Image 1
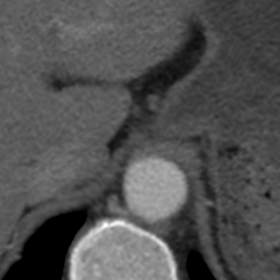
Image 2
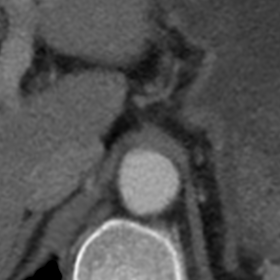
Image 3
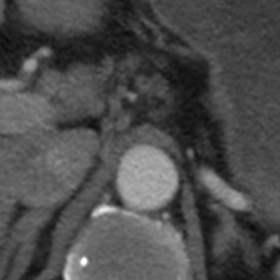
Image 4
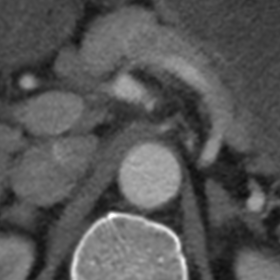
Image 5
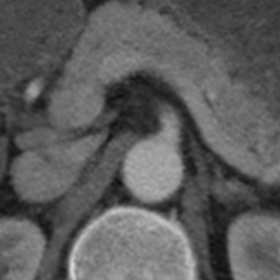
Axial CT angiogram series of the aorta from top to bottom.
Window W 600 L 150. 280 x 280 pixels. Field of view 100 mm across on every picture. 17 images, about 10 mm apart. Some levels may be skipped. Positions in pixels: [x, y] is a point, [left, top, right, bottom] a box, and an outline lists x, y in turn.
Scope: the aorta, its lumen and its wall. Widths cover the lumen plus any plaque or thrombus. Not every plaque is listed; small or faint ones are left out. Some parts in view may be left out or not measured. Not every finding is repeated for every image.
Image 1. Aorta outline [149, 158, 171, 163, 183, 175, 181, 202, 168, 215, 156, 219, 139, 215, 128, 204, 126, 190, 128, 169, 135, 162]: normal, about 21 mm across.
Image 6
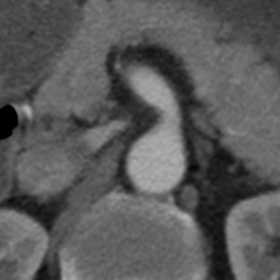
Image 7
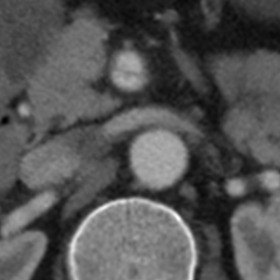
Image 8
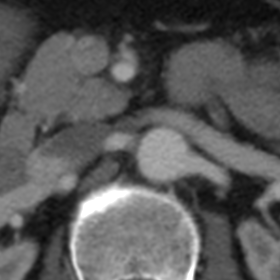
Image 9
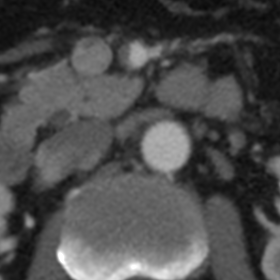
Image 7. Abdominal aorta outline [154, 132, 168, 132, 183, 147, 183, 166, 179, 174, 164, 185, 143, 181, 132, 161, 135, 142, 142, 135]: unremarkable, about 19 mm across.
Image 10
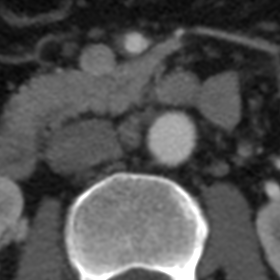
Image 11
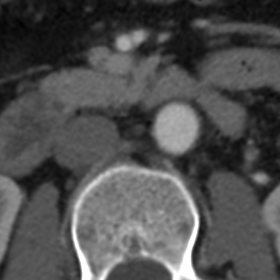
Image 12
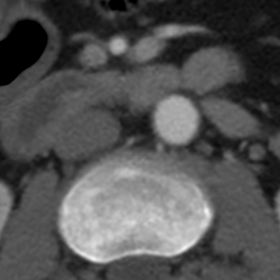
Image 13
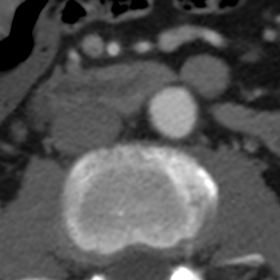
Image 10. Abdominal aorta outline [165, 115, 183, 115, 192, 126, 192, 146, 187, 155, 176, 162, 162, 161, 150, 147, 150, 130]: normal, measuring 18 by 15 mm.
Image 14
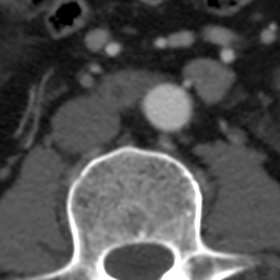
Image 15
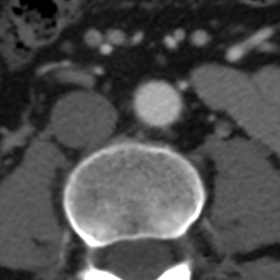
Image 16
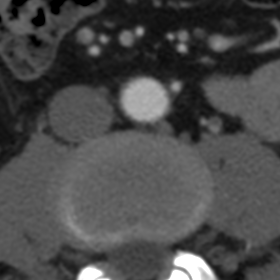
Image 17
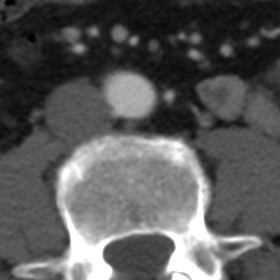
Image 15. Abdominal aorta outline [150, 83, 166, 85, 177, 94, 179, 110, 166, 123, 149, 123, 137, 111, 137, 95]: unremarkable, diameter about 15 mm.
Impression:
Normal aorta on these images.